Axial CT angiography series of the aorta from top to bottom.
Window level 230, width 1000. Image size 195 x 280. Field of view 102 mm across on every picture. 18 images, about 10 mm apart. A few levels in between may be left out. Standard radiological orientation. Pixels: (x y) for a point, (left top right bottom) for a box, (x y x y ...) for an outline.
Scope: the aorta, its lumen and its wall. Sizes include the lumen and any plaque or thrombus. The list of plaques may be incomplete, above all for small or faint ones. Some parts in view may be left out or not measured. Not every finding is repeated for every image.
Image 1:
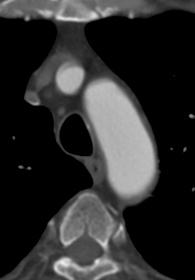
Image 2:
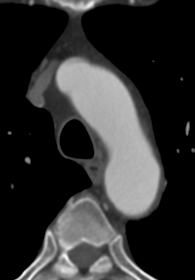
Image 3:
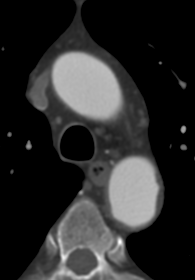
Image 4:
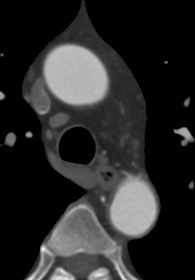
Image 3. Ascending aorta outline (68 53 81 53 92 57 110 71 117 83 119 104 107 117 94 117 81 113 57 92 53 83 53 68 56 61): not aneurysmal, dissected or narrowed, about 28 mm wide, cut at a slant. Descending aorta outline (128 159 145 160 151 166 156 184 154 211 149 219 138 224 124 222 112 211 110 197 112 173 123 161): no aneurysm, dissection or stenosis, short axis about 25 mm (oblique cut).
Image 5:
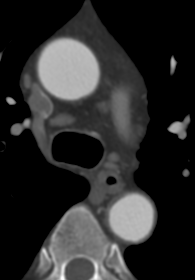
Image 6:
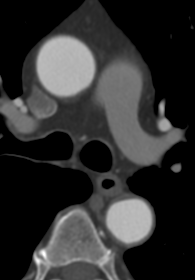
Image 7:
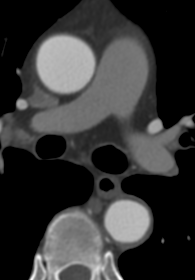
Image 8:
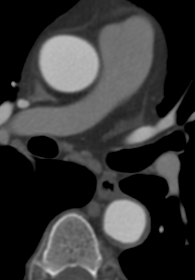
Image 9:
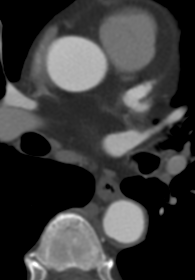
Image 6. Ascending aorta outline (57 38 74 39 91 56 92 76 76 92 53 92 45 86 39 76 38 56 48 42): not aneurysmal, dissected or narrowed, 30 x 29 mm. Descending aorta outline (129 200 141 201 147 207 150 213 150 225 147 232 138 240 123 241 107 224 107 215 116 203): single lumen, without aneurysm or stenosis, measuring 23 by 22 mm.
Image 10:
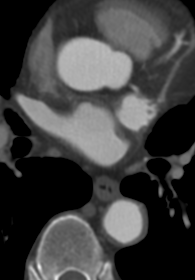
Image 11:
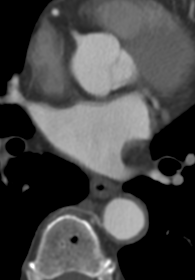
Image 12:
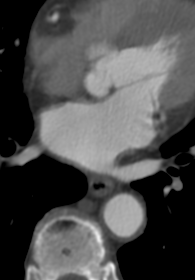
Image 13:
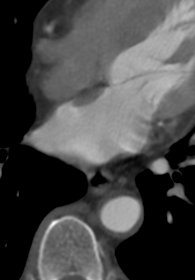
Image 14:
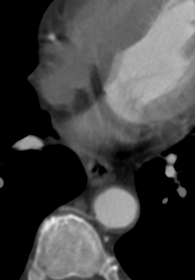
Image 12. Descending aorta outline (120 196 131 197 141 211 140 223 130 234 116 233 106 222 106 210 109 203 115 197): not aneurysmal, dissected or narrowed, 21 x 19 mm.
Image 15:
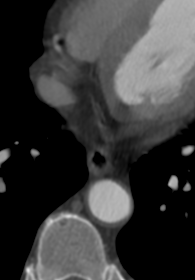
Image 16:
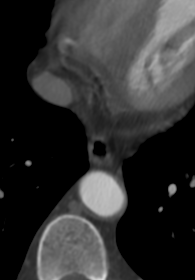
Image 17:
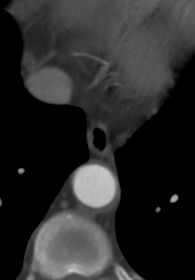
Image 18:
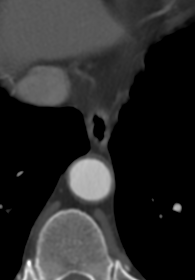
Image 17. Descending aorta outline (91 165 106 169 114 180 113 196 101 205 87 204 75 192 74 182 78 171): no aneurysm, dissection or stenosis, 22 x 21 mm.
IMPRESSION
No aneurysm, dissection or stenosis on these images. Atherosclerosis, with non-calcified plaque or thrombus.